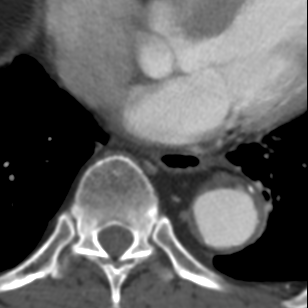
Transverse CT angiogram image through the chest.
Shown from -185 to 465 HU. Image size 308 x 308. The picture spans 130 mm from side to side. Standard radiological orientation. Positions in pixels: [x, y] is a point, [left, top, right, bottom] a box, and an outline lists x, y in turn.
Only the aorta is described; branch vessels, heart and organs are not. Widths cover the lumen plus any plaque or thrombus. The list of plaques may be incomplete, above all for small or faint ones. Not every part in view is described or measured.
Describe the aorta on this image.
[{"segment": "proximal ascending aorta", "location": "[161, 51]", "finding": "no dissection or stenosis seen"},
{"segment": "descending aorta", "location": "outline [219, 177, 241, 178, 262, 199, 262, 228, 258, 236, 242, 249, 213, 249, 192, 228, 192, 199, 205, 183]", "finding": "mildly dilated", "size": "32 x 31 mm", "patent lumen": "outline [221, 189, 246, 194, 256, 213, 256, 222, 251, 233, 241, 243, 222, 248, 212, 245, 203, 236, 195, 214, 195, 204, 202, 196]", "non-calcified plaque or thrombus": "outline [219, 177, 241, 178, 248, 191, 243, 193, 221, 188, 202, 195, 194, 204, 194, 214, 202, 234, 199, 237, 190, 221, 192, 199, 205, 183], on the right anterior side; outline [256, 191, 264, 206, 262, 228, 250, 244, 242, 249, 229, 250, 230, 245, 241, 244, 252, 233, 256, 223, 260, 222, 249, 196], along the left wall"}]